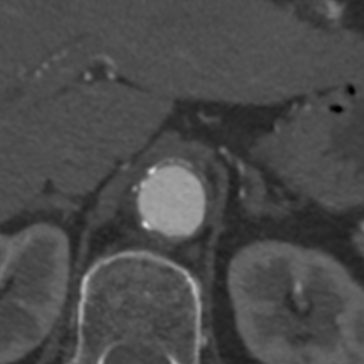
CT angiogram of the aorta, axial slice.
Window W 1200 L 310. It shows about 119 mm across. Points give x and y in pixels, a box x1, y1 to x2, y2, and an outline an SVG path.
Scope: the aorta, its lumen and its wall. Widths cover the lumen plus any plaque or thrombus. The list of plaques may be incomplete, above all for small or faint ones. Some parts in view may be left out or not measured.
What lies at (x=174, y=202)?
Contrast-filled lumen of the aorta.
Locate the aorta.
x1=129 y1=156 x2=213 y2=239.
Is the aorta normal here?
Wider than usual; no dissection or stenosis.
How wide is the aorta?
About 27 mm across.
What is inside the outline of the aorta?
Contrast-filled lumen: outline M177 164L189 170L204 191L202 221L190 235H164L137 209V196L148 187V180L167 166Z, near 440 HU. Non-calcified wall material: (x=140, y=176), on the right anterior side; (x=209, y=197), on the left side. Calcified plaque: (x=145, y=224), on the right posterior side.